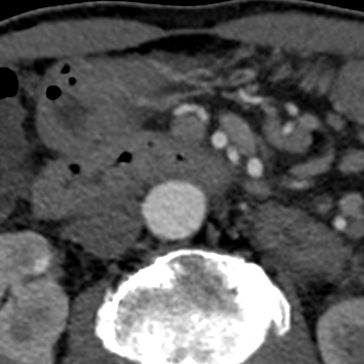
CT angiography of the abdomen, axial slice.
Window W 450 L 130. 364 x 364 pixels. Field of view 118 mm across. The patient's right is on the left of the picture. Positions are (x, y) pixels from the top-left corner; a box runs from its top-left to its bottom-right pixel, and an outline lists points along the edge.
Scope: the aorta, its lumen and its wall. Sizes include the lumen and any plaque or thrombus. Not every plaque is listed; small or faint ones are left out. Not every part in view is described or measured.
Aorta:
Abdominal aorta (143, 181)-(204, 238): single lumen, without aneurysm or stenosis, diameter about 20 mm.
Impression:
No aneurysm, dissection or stenosis here.